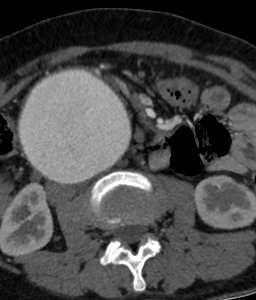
Axial CT angiogram image of the abdomen.
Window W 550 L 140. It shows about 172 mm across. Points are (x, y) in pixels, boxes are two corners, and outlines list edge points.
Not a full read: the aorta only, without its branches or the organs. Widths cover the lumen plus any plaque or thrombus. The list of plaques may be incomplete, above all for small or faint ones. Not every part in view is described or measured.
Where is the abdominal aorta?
(19, 68)-(130, 183).
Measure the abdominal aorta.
Diameter about 75 mm.
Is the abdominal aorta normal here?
Aneurysmal.
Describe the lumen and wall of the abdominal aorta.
Contrast-filled lumen: near 200 HU.